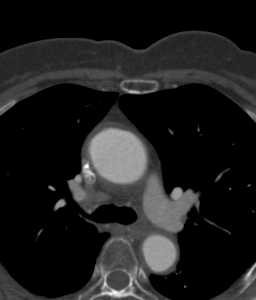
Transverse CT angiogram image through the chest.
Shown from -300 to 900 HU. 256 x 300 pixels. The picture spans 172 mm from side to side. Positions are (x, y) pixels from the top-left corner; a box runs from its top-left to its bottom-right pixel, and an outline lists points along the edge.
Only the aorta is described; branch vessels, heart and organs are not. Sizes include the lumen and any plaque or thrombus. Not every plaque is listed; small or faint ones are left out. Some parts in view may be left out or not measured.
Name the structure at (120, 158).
Patent lumen of the ascending aorta.
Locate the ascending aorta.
Outline (103, 124) (121, 124) (132, 129) (137, 135) (145, 149) (146, 155) (145, 168) (138, 179) (129, 183) (113, 182) (100, 175) (93, 166) (86, 150) (86, 144) (93, 130).
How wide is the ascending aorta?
Short axis about 36 mm (oblique cut).
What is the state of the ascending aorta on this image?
Borderline calibre; not dissected or narrowed.
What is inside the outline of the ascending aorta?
Patent lumen: about 460 HU. Non-calcified plaque or thrombus: outline (103, 124) (106, 124) (106, 126) (91, 138) (90, 135) (93, 130), on the right anterior side; outline (114, 124) (127, 126) (134, 131) (131, 132) (115, 128), on the anterior side.
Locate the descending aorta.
Outline (151, 235) (160, 235) (167, 238) (175, 248) (175, 258) (172, 264) (162, 271) (153, 270) (145, 260) (143, 243).
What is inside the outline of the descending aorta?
Patent lumen: near 430 HU.
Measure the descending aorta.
Measuring 25 by 22 mm.
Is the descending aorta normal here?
Single lumen, without aneurysm or stenosis.